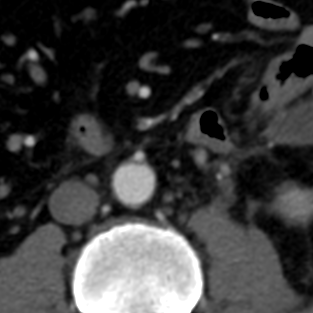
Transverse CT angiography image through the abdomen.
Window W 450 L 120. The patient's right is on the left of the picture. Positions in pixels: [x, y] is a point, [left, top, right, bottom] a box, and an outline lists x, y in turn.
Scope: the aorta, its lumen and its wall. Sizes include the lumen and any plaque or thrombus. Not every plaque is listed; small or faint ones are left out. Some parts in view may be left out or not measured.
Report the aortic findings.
Abdominal aorta outline [129, 165, 145, 167, 152, 174, 150, 194, 134, 203, 124, 201, 114, 186, 117, 172]: no aneurysm, dissection or stenosis. Lumen: near 210 HU.